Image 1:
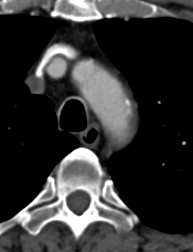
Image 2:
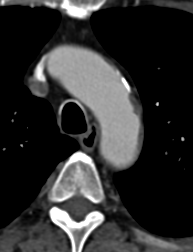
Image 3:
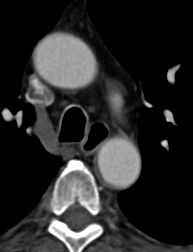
Consecutive axial CT angiogram images running from head to feet.
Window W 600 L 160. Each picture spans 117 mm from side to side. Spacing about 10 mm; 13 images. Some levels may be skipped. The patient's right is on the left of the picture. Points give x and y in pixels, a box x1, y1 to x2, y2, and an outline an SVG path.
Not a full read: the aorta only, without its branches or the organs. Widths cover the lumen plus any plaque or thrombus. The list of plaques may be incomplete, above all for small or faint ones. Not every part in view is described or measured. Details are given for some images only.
Image 1. Aortic arch x1=82 y1=57 x2=134 y2=147: not aneurysmal, dissected or narrowed, cut lengthwise, about 23 mm wide. Contrast-filled lumen: (x=103, y=92). Non-calcified wall material: (x=114, y=75); (x=122, y=141).
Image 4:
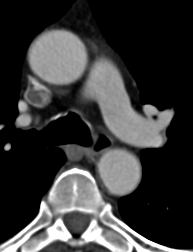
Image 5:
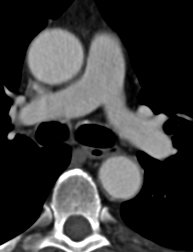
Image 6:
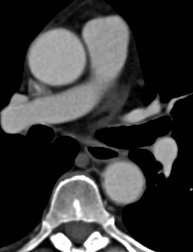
Image 4. Ascending aorta x1=30 y1=31 x2=86 y2=83: no aneurysm, dissection or stenosis, diameter about 33 mm. Descending thoracic aorta x1=97 y1=150 x2=139 y2=194: no aneurysm, dissection or stenosis, 28 x 26 mm.
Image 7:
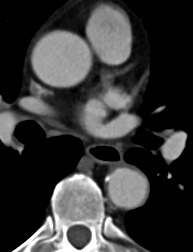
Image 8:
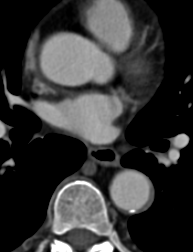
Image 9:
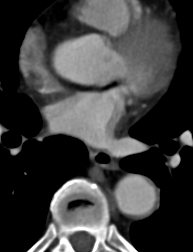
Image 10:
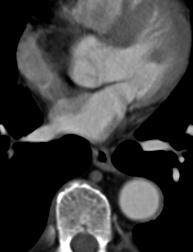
Image 9. Proximal ascending aorta x1=54 y1=34 x2=126 y2=83: no aneurysm, dissection or stenosis, short axis about 29 mm (oblique cut). Descending thoracic aorta x1=116 y1=175 x2=157 y2=217: single lumen, without aneurysm or stenosis, diameter about 26 mm.
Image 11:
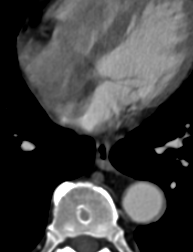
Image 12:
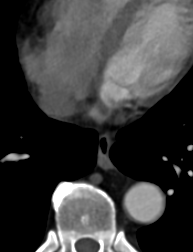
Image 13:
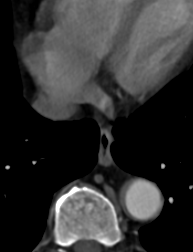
Image 13. Descending thoracic aorta x1=120 y1=180 x2=159 y2=218: single lumen, without aneurysm or stenosis, about 24 mm across. Non-calcified wall material: (x=123, y=198), on the right side.
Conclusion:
Borderline calibre of the ascending aorta, seen on image 3. No dissection or stenosis on these images. Atherosclerosis, with calcified plaque and non-calcified plaque or thrombus.